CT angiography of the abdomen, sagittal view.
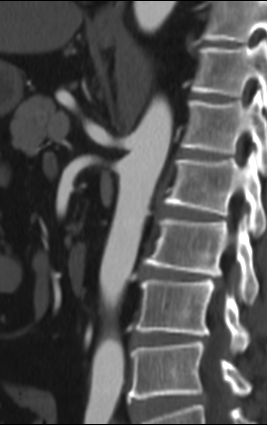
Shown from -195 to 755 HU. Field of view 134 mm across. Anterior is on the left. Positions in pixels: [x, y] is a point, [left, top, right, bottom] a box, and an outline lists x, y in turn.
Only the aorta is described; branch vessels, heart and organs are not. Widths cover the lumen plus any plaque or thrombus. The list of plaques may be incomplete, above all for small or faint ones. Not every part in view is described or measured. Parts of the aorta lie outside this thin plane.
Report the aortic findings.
Descending thoracic aorta outline [136, 1, 174, 1, 167, 14, 152, 29, 141, 26, 136, 14]: not aneurysmal, dissected or narrowed, cut off-center by this plane.
Abdominal aorta outline [154, 100, 162, 100, 169, 111, 169, 143, 143, 218, 130, 273, 115, 301, 108, 302, 102, 290, 101, 266, 119, 201, 120, 173, 131, 151, 133, 133, 143, 121]: not aneurysmal, dissected or narrowed, up to about 18 mm wide on this picture.
Abdominal aorta outline [105, 340, 117, 342, 122, 351, 122, 383, 106, 423, 85, 423, 91, 398, 94, 360, 97, 350]: no aneurysm, dissection or stenosis, up to about 14 mm wide on this picture.